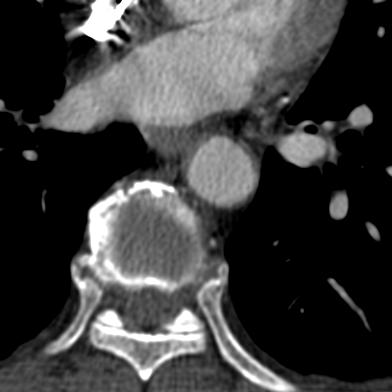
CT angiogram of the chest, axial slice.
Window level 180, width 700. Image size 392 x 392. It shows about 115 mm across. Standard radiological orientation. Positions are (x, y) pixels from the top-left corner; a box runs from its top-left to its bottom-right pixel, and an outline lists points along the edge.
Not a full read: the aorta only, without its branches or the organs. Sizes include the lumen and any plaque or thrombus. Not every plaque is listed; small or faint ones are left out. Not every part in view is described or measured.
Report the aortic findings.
Descending thoracic aorta: outline (211, 139) (226, 139) (251, 162) (251, 190) (232, 202) (212, 202) (190, 183) (190, 162)
- finding: single lumen, without aneurysm or stenosis
- size: 20 x 18 mm
- contrast-filled lumen: near 250 HU